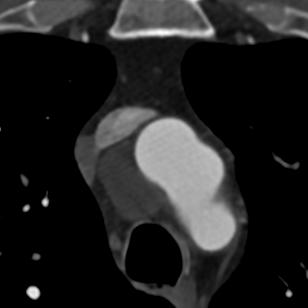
Transverse CT angiography image through the upper chest.
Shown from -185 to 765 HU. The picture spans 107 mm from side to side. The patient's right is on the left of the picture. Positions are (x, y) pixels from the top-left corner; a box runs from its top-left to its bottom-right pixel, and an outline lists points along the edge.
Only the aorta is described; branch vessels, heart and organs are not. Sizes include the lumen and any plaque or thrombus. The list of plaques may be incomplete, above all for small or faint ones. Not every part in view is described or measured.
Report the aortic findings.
Aortic arch: (136, 119)-(221, 212)
- finding: single lumen, without dissection or stenosis; this cut does not show the true width
- size: only partly in this plane